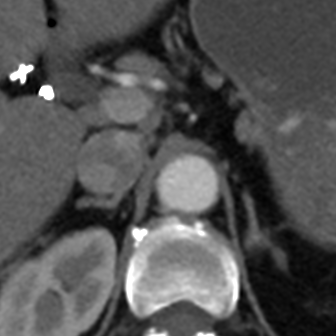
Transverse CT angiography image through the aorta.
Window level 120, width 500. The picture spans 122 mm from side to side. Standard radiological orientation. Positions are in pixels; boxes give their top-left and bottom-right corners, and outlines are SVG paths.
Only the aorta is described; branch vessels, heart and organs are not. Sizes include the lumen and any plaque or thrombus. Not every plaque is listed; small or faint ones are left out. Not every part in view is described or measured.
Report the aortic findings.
[{"segment": "aorta", "location": "x1=158 y1=153 x2=218 y2=213", "finding": "no aneurysm, dissection or stenosis", "size": "diameter about 22 mm"}]